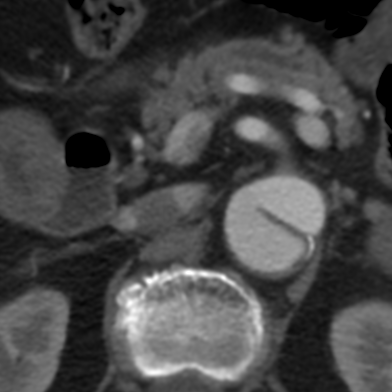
CT angiogram of the aorta, axial slice.
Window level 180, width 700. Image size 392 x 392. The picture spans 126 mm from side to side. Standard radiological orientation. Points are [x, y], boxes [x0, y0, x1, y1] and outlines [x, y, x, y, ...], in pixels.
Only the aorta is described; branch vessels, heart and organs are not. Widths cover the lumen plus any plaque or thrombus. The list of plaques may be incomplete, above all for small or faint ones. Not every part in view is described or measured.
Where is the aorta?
[226, 177, 323, 269].
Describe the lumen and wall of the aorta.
True lumen: outline [274, 177, 295, 177, 321, 194, 323, 223, 314, 234, 301, 232, 264, 209, 246, 192, 249, 185], along the left anterior wall. False lumen: outline [240, 190, 258, 204, 256, 211, 263, 218, 302, 240, 302, 252, 289, 265, 281, 269, 253, 267, 232, 248, 226, 232, 228, 208], on the right posterior side, about 240 HU.
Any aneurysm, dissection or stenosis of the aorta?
Dissection, with two lumens.
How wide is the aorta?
33 x 29 mm.